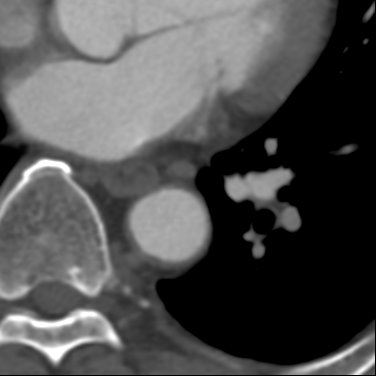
Axial CT angiogram image of the chest.
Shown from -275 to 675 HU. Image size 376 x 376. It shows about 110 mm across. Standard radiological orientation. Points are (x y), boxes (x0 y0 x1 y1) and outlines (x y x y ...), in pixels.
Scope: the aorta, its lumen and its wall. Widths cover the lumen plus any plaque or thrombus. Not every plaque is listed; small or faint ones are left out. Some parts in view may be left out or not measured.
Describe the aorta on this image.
Descending aorta (130 190 207 260): no aneurysm, dissection or stenosis, 23 x 21 mm.